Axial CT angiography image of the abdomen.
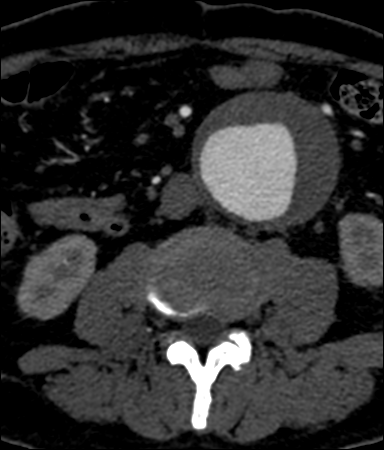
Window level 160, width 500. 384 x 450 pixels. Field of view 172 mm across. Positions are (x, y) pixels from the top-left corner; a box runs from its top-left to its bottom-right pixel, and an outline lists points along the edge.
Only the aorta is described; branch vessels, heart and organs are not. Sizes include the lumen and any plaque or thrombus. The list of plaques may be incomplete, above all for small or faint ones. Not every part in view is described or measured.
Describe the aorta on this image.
Abdominal aorta outline (249, 90) (284, 90) (307, 101) (327, 117) (344, 149) (344, 171) (332, 200) (317, 212) (311, 213) (304, 222) (299, 222) (293, 227) (258, 228) (238, 213) (208, 213) (203, 202) (206, 184) (200, 172) (189, 164) (192, 141) (206, 118) (224, 99): aneurysmal dilatation, diameter about 65 mm. Lumen: outline (256, 125) (284, 126) (293, 144) (295, 163) (293, 185) (285, 209) (279, 215) (270, 218) (249, 219) (222, 206) (209, 190) (201, 176) (201, 153) (206, 142) (216, 132) (236, 126) (247, 128), on the right posterior side, near 240 HU. Non-calcified plaque or thrombus: outline (206, 206) (220, 206) (224, 212) (208, 213), on the right posterior side; (318, 160), along the left wall.